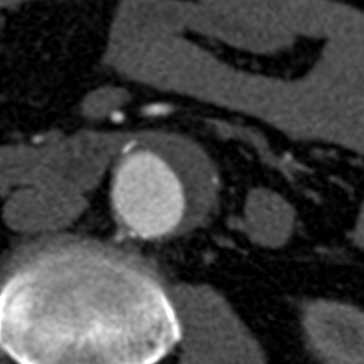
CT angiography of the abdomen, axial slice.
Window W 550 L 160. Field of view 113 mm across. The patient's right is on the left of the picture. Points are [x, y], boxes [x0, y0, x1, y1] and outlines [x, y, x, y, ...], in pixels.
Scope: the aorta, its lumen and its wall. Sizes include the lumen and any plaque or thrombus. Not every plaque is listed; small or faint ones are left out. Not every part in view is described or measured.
FINDINGS
Abdominal aorta [113, 132, 213, 237]: aneurysm, measuring 33 by 32 mm. Lumen: outline [137, 152, 148, 152, 159, 158, 179, 182, 181, 215, 161, 235, 140, 235, 115, 206, 113, 189, 117, 170, 128, 154], on the right posterior side. Non-calcified plaque or thrombus: outline [155, 132, 185, 139, 213, 173, 213, 200, 209, 208, 180, 235, 167, 232, 182, 215, 180, 182, 159, 157, 148, 151, 130, 153, 128, 150, 135, 139], along the left anterior wall, about 30 HU.
Conclusion:
Aneurysm of the abdominal aorta. Non-calcified plaque or thrombus.